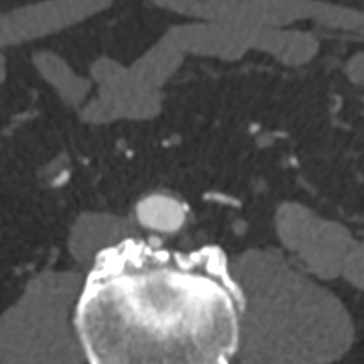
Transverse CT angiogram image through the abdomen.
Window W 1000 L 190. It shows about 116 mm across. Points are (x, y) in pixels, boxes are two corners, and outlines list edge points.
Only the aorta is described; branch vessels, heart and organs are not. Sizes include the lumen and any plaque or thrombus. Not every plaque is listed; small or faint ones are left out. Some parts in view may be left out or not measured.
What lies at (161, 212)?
Contrast-filled lumen of the abdominal aorta.
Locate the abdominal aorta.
Outline (156, 191) (173, 191) (190, 204) (184, 225) (173, 234) (151, 232) (136, 217) (136, 205).
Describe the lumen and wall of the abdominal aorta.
Contrast-filled lumen: outline (154, 193) (172, 197) (184, 206) (184, 221) (177, 230) (152, 228) (136, 217) (136, 205).
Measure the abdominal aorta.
Measuring 17 by 14 mm.
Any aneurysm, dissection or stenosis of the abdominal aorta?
Single lumen, without aneurysm or stenosis.